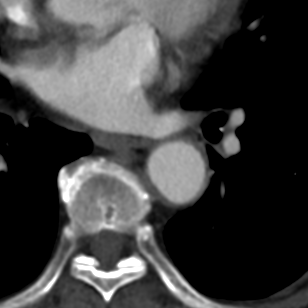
Transverse CT angiogram image through the chest.
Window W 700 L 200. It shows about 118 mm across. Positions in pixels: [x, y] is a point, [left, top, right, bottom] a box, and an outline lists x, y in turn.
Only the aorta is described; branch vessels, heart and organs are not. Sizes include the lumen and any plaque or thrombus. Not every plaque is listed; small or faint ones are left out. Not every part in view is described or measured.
Findings:
Descending aorta [150, 142, 203, 201]: no aneurysm, dissection or stenosis, diameter about 22 mm. Contrast-filled lumen: about 310 HU.
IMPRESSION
No aneurysm, dissection or stenosis here.